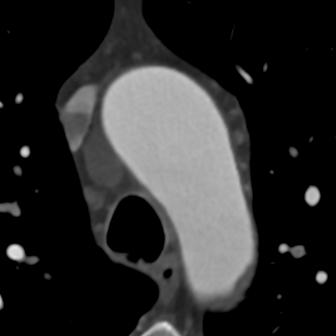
CT angiography of the upper chest, axial slice.
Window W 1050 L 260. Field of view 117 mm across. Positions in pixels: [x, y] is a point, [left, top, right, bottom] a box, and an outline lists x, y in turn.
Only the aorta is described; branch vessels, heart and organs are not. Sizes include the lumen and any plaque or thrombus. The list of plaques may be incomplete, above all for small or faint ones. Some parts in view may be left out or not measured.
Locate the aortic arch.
Outline [140, 68, 167, 68, 191, 80, 212, 101, 225, 128, 248, 216, 252, 248, 243, 282, 221, 302, 210, 302, 197, 293, 188, 275, 178, 228, 167, 207, 115, 150, 105, 130, 103, 103, 109, 88, 121, 76].
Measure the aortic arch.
Cut lengthwise, about 36 mm wide.
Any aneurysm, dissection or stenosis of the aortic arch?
Wider than usual; no dissection or stenosis.
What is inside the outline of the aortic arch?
Contrast-filled lumen: near 440 HU.